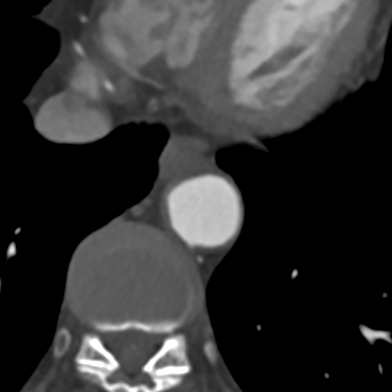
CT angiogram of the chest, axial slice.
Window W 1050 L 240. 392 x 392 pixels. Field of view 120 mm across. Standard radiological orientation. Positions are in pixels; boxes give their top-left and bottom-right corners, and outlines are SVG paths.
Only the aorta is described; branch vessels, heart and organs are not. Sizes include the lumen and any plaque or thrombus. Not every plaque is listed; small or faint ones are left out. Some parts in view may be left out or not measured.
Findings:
Descending thoracic aorta x1=170 y1=178 x2=237 y2=244: not aneurysmal, dissected or narrowed, about 21 mm across. Lumen: near 500 HU.
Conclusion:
No aneurysm, dissection or stenosis here.